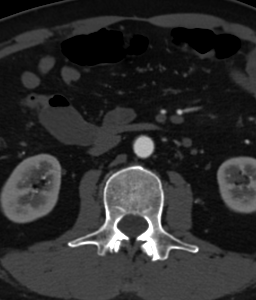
CT angiography of the abdomen, axial slice.
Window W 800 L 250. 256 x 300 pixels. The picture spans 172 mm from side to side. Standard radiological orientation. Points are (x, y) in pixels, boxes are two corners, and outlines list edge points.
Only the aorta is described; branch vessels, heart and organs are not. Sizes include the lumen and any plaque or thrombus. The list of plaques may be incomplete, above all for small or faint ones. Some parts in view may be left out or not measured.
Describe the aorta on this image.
Abdominal aorta (134, 136)-(153, 157): no aneurysm, dissection or stenosis, 14 x 13 mm. Lumen: about 410 HU.